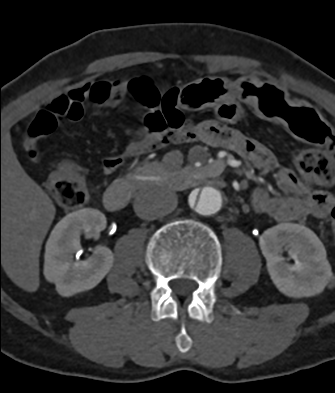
CT angiogram of the abdomen, axial slice.
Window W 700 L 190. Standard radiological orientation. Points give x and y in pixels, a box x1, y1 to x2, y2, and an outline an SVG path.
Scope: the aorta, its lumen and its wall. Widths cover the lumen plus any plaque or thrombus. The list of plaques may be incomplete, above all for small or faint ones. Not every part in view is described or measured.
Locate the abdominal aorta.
Outline M206 185L211 186L220 195L219 209L210 215L199 214L189 205L190 193L196 187Z.
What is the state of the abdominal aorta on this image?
Dissection, with two lumens.
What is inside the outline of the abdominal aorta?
True lumen: outline M196 187H200L201 189L192 208L189 205V195Z, along the right wall, near 310 HU. False lumen: (x=209, y=201), about 300 HU.